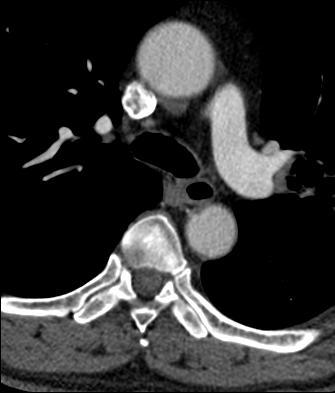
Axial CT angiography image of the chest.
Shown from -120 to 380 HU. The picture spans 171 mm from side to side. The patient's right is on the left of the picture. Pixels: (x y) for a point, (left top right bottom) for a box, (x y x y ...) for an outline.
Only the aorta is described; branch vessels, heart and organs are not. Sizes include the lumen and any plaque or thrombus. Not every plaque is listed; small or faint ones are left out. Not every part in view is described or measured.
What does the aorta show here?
Ascending aorta: (138 22 214 97)
- finding: borderline calibre; not dissected or narrowed
- size: about 39 mm across
Descending thoracic aorta: (185 200 237 258)
- finding: no aneurysm, dissection or stenosis
- size: diameter about 29 mm
- contrast-filled lumen: outline (209 204 224 208 231 215 235 224 235 238 230 247 215 257 208 257 193 249 186 235 186 224 190 219 191 212 194 211 198 214)
- non-calcified plaque or thrombus: (200 205), on the right anterior side